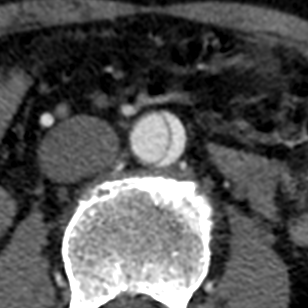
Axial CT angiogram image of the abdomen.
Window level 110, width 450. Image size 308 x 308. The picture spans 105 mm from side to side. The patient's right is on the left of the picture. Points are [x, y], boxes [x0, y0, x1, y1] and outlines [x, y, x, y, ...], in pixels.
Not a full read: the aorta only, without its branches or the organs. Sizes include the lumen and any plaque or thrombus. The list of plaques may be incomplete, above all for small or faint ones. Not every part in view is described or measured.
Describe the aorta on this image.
[{"segment": "abdominal aorta", "location": "[132, 114, 184, 164]", "finding": "dissected, with a true and a false lumen", "size": "diameter about 18 mm", "true lumen": "outline [151, 114, 161, 116, 168, 130, 164, 154, 155, 161, 144, 160, 132, 148, 136, 126], on the right side, about 230 HU", "false lumen": "outline [166, 114, 180, 122, 184, 146, 172, 162, 162, 164, 173, 134], along the left wall, near 260 HU"}]